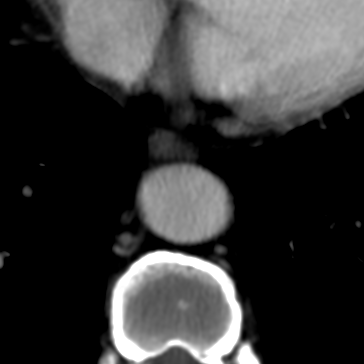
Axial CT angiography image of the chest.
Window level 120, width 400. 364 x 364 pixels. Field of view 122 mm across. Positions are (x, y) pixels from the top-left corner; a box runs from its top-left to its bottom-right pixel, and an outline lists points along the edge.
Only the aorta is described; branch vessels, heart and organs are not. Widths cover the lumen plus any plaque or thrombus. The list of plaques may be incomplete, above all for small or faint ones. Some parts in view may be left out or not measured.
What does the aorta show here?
[{"segment": "descending thoracic aorta", "location": "outline (182, 167) (200, 169) (224, 191) (224, 222) (210, 236) (198, 240) (176, 240) (158, 232) (148, 222) (142, 202) (142, 189) (151, 177) (159, 171) (179, 171)", "finding": "single lumen, without aneurysm or stenosis", "size": "measuring 29 by 25 mm"}]